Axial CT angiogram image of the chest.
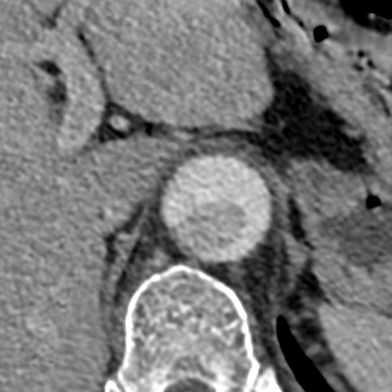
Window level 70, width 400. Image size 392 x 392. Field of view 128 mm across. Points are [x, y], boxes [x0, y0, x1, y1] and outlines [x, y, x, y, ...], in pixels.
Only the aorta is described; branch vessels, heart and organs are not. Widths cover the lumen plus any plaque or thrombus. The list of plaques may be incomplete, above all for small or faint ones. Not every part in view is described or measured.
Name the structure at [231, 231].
True lumen of the descending thoracic aorta.
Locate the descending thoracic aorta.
Outline [200, 157, 233, 157, 241, 161, 258, 174, 269, 193, 266, 228, 237, 259, 202, 259, 165, 220, 163, 199, 169, 182, 188, 161].
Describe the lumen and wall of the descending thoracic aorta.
True lumen: [231, 231], on the posterior side, near 130 HU. False lumen: [215, 181], nearly circumferential, near 170 HU.
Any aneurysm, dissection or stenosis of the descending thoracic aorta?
Dissected, with a true and a false lumen.
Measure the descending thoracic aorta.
Diameter about 34 mm.